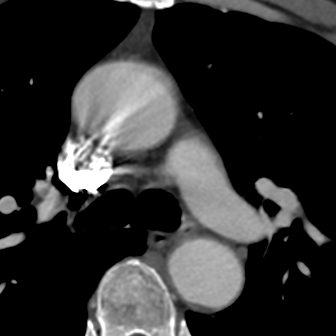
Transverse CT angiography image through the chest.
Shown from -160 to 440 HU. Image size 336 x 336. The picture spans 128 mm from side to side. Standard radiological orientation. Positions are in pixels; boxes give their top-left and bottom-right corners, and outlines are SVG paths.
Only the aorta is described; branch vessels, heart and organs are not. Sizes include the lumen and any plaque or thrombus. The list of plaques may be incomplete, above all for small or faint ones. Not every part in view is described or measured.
Findings:
Ascending aorta x1=73 y1=60 x2=176 y2=149: borderline in width, below aneurysm size; no dissection or stenosis, diameter about 37 mm. Patent lumen: about 230 HU.
Descending thoracic aorta x1=168 y1=238 x2=241 y2=311: not aneurysmal, dissected or narrowed, 30 x 26 mm. Non-calcified wall material: (x=195, y=306), on the posterior side, near 50 HU.
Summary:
Borderline calibre of the ascending aorta. Atherosclerosis, with non-calcified plaque or thrombus.